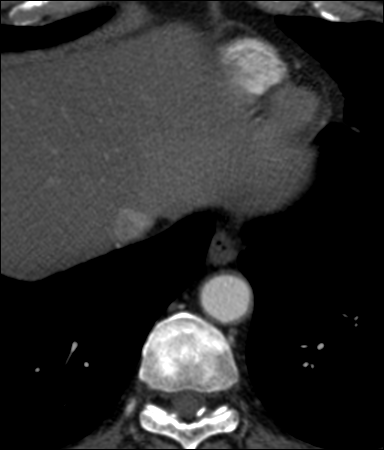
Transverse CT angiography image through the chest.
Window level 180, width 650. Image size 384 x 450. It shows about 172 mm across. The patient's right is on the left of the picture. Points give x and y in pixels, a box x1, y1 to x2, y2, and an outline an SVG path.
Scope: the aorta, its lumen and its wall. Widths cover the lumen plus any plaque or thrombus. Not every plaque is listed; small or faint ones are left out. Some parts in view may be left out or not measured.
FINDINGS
Descending thoracic aorta outline M218 276H233L240 279L248 288V305L238 318L220 321L204 309L201 302L203 288Z: not aneurysmal, dissected or narrowed, measuring 22 by 20 mm.
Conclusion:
No aneurysm, dissection or stenosis here.